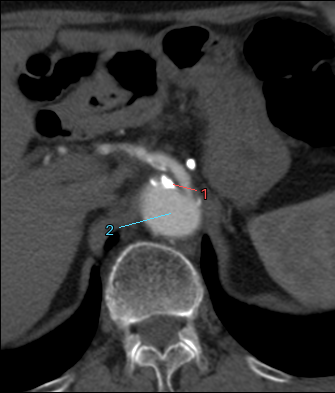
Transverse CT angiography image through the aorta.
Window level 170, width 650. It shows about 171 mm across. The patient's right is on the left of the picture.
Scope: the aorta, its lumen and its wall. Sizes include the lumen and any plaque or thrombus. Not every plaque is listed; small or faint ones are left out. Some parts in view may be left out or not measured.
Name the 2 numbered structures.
1. Wall calcification in the aorta.
2. Patent lumen of the aorta.
No aneurysm, dissection or stenosis here. Atherosclerosis, with aortic wall calcification.